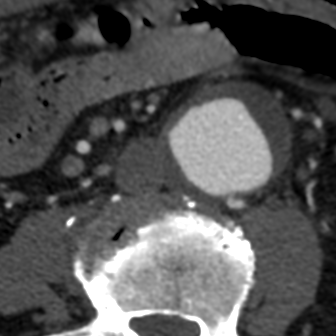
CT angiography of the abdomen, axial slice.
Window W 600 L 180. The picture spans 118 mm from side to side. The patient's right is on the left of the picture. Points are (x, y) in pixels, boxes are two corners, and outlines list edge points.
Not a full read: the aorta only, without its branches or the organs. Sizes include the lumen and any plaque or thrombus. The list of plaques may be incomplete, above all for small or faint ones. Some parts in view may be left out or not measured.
FINDINGS
Abdominal aorta (170, 82)-(290, 205): aneurysmal dilatation, measuring 43 by 42 mm. Lumen: outline (218, 99) (234, 99) (242, 103) (267, 142) (270, 172) (262, 184) (250, 190) (224, 195) (201, 190) (185, 176) (172, 151) (170, 132) (189, 109). Non-calcified wall material: outline (218, 82) (242, 82) (264, 91) (280, 107) (290, 130) (290, 152) (280, 176) (265, 191) (247, 199) (233, 199) (232, 196) (234, 192) (250, 191) (268, 179) (271, 152) (262, 130) (245, 105) (234, 98) (218, 98) (194, 105) (179, 120) (175, 119) (180, 106) (195, 91), on the left anterior side.
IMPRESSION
Aneurysm of the abdominal aorta. Non-calcified plaque or thrombus.